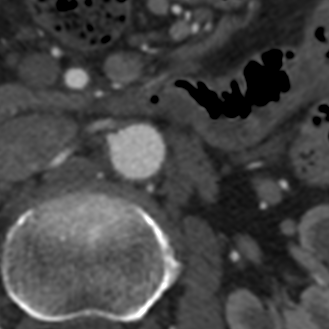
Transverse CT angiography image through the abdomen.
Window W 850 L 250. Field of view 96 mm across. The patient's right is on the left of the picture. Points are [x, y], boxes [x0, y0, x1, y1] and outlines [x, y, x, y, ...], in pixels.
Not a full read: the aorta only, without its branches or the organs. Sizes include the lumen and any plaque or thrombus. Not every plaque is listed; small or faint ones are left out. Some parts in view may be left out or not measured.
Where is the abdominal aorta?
[111, 126, 163, 176].
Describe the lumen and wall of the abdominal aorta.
Lumen: near 380 HU.
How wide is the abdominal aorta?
Diameter about 15 mm.
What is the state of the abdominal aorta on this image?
Unremarkable.